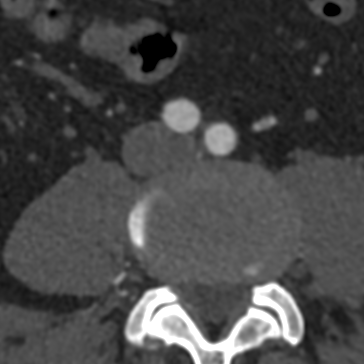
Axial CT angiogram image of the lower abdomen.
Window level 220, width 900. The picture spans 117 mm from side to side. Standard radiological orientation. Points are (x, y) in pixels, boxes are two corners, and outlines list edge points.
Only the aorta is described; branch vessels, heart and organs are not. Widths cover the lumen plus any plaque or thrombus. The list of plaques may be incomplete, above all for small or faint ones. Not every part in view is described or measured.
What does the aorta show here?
Right iliac artery (165, 101)-(197, 130): single lumen, without aneurysm or stenosis, short axis about 10 mm (oblique cut). Contrast-filled lumen: near 330 HU.
Left iliac artery (206, 124)-(233, 153): no aneurysm, dissection or stenosis, diameter about 9 mm.